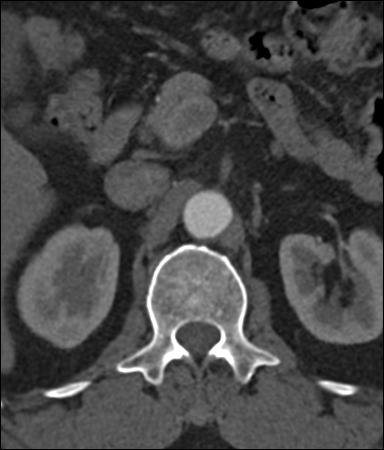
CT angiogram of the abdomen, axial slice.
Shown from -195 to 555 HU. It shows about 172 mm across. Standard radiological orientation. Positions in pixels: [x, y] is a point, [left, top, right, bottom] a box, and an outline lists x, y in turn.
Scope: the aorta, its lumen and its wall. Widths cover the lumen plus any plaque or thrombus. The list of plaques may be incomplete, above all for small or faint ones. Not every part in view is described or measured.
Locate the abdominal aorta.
[185, 192, 230, 236].
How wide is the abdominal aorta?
About 21 mm across.
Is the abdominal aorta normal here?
Not aneurysmal, dissected or narrowed.
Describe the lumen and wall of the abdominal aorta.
Lumen: about 280 HU.